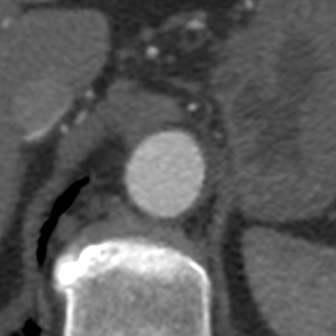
CT angiogram of the aorta, axial slice.
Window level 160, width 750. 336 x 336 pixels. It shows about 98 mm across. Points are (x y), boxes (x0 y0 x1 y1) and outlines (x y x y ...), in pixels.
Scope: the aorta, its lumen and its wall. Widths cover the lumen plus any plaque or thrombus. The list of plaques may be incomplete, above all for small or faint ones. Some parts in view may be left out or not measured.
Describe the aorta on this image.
Aorta: outline (161 132 186 134 198 148 203 165 198 193 173 216 152 214 140 207 128 190 128 163 133 153 143 141)
- finding: not aneurysmal, dissected or narrowed
- size: measuring 25 by 22 mm